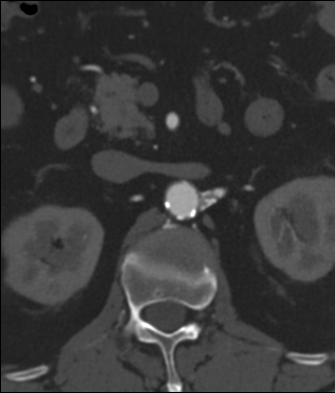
Transverse CT angiogram image through the aorta.
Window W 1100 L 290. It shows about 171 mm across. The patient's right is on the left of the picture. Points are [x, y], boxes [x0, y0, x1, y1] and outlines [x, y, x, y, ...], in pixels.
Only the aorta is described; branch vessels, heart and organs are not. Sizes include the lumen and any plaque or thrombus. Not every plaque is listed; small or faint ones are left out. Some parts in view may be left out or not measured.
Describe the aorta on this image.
[{"segment": "aorta", "location": "[165, 179, 214, 219]", "finding": "not aneurysmal, dissected or narrowed", "size": "short axis about 19 mm (oblique cut)", "contrast-filled lumen": "[182, 196]", "calcified plaque": "[167, 204], on the right side; [180, 216], on the posterior side; [192, 213], along the left posterior wall"}]